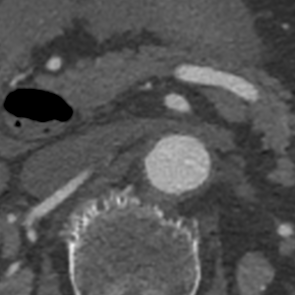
Transverse CT angiogram image through the abdomen.
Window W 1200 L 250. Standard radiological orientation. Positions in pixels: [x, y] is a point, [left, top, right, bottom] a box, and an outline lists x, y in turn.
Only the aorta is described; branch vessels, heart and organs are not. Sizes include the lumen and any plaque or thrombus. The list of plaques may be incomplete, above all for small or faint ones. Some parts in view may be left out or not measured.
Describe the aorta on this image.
Abdominal aorta [139, 131, 213, 199]: single lumen, without aneurysm or stenosis. Lumen: outline [171, 136, 194, 138, 206, 152, 209, 160, 206, 176, 194, 188, 166, 192, 148, 176, 145, 159, 160, 140], near 440 HU.